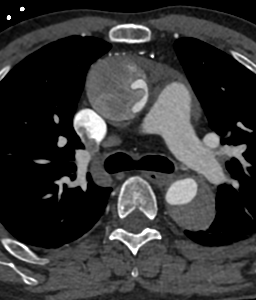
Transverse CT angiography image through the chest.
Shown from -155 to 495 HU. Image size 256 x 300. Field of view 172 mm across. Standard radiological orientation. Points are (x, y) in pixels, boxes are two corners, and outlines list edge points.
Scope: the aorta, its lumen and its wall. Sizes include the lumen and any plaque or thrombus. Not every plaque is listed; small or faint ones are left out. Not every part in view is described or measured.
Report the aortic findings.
Ascending aorta (86, 56)-(147, 119): dissection, with two lumens, about 42 mm across. True lumen: outline (130, 78) (132, 82) (137, 79) (143, 79) (147, 87) (147, 99) (142, 108) (136, 112) (133, 112) (131, 108) (143, 96) (139, 96) (136, 92) (143, 89) (132, 89) (130, 87) (131, 83) (128, 81), on the left side. False lumen: outline (110, 56) (126, 57) (143, 72) (136, 74) (141, 78) (126, 81) (130, 84) (124, 88) (139, 99) (131, 99) (133, 104) (120, 116) (110, 116) (100, 99) (112, 94) (102, 93) (92, 104) (86, 92) (92, 67), near 90 HU.
Descending thoracic aorta (165, 177)-(215, 229): dissected, with a true and a false lumen, measuring 38 by 31 mm. True lumen: outline (187, 178) (192, 179) (196, 184) (194, 196) (185, 203) (169, 203) (166, 199) (168, 189) (174, 182), on the right anterior side. False lumen: outline (196, 180) (208, 187) (215, 204) (214, 215) (208, 226) (204, 229) (195, 229) (192, 227) (185, 228) (184, 225) (180, 225) (171, 217) (168, 208) (168, 204) (179, 205) (189, 202) (197, 192), on the left posterior side, about 80 HU.
Stanford type A dissection, since it involves the ascending aorta.